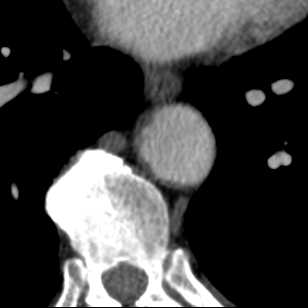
CT angiogram of the chest, axial slice.
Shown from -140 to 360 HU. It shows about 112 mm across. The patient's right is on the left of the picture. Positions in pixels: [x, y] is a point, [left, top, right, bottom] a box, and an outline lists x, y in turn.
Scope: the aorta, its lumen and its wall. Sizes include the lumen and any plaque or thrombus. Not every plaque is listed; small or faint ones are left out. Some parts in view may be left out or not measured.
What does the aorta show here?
Descending aorta: outline [159, 106, 190, 108, 209, 129, 211, 161, 207, 172, 194, 183, 159, 178, 136, 147, 136, 129, 140, 121, 147, 112]
- finding: no aneurysm, dissection or stenosis
- size: about 26 mm wide, cut at a slant
- patent lumen: near 160 HU
- non-calcified plaque or thrombus: outline [154, 109, 157, 111, 154, 121, 144, 127, 141, 132, 143, 141, 138, 145, 136, 129, 142, 118], on the right anterior side